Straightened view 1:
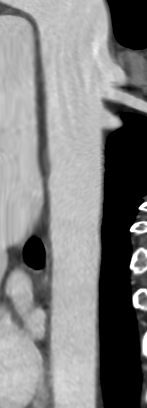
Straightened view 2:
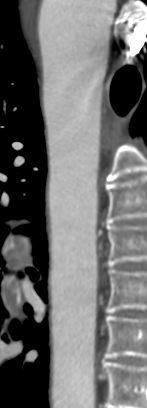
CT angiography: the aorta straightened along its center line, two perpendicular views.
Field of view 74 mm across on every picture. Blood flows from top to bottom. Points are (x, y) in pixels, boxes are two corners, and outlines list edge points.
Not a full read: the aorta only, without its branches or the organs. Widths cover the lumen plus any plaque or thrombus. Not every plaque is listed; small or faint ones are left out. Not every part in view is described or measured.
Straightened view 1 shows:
Aorta from the ascending part to the descending thoracic part: outline (41, 0) (102, 0) (108, 25) (108, 54) (123, 71) (114, 86) (112, 98) (105, 97) (101, 103) (110, 113) (111, 121) (101, 128) (99, 145) (94, 407) (55, 407) (51, 383) (53, 250) (48, 187) (51, 174) (48, 98) (40, 33) (36, 20) (27, 12)
- finding: single lumen, without dissection or stenosis; this cut does not show the true width
- size: up to about 34 mm wide on this picture
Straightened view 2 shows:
Aorta from the ascending part to the descending thoracic part: (39, 0)-(115, 407)
- finding: single lumen, without dissection or stenosis; this cut does not show the true width
- size: greatest width here about 34 mm
Summary:
No dissection or stenosis here.